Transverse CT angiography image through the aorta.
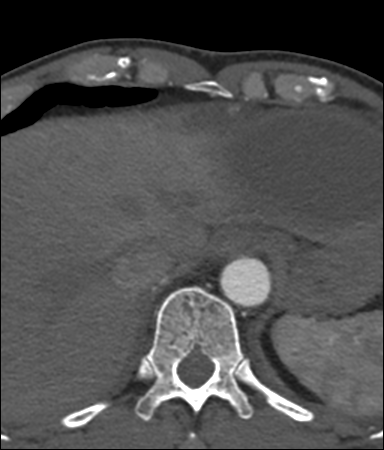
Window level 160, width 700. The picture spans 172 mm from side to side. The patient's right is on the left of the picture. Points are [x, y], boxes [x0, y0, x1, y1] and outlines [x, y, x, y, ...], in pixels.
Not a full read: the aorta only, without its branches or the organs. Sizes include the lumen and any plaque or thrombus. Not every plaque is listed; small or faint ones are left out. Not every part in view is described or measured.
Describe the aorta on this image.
Aorta outline [240, 260, 254, 260, 264, 267, 267, 292, 262, 300, 254, 303, 237, 302, 231, 299, 224, 289, 225, 270]: normal, 21 x 20 mm.